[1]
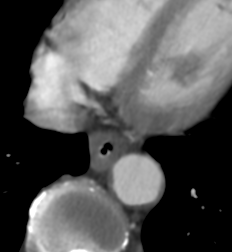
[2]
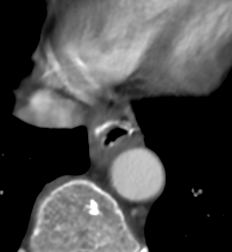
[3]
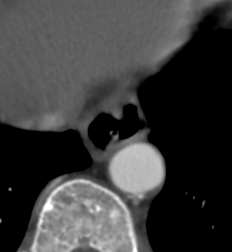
Axial CT angiography series of the aorta from top to bottom.
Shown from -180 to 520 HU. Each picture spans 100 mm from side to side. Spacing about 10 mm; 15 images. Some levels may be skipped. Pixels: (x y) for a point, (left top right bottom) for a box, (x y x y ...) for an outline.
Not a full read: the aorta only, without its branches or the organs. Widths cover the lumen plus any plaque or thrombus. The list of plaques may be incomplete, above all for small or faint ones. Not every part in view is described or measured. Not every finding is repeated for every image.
Image 3. Aorta outline (130 144 148 145 160 156 162 162 162 184 145 200 130 200 118 190 111 177 110 164 113 156): single lumen, without aneurysm or stenosis, about 24 mm across. Non-calcified wall material: (151 192), on the left posterior side.
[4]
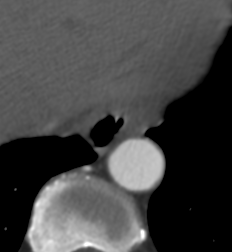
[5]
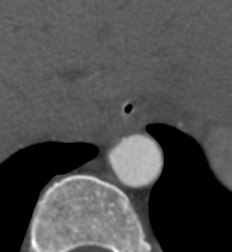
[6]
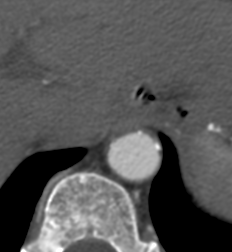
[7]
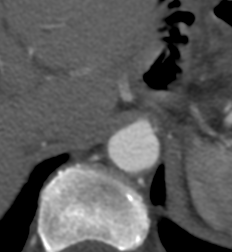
Image 6. Aorta outline (135 131 141 131 158 142 157 166 141 179 124 177 108 161 110 142): no aneurysm, dissection or stenosis, diameter about 22 mm. Wall calcification: (157 146), on the left anterior side.
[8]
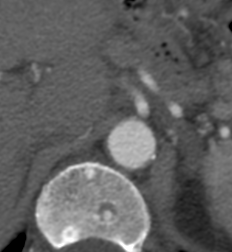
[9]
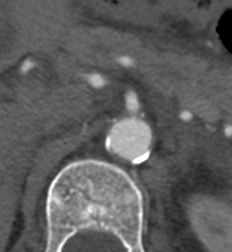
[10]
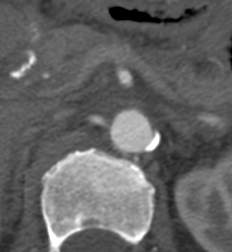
Image 8. Aorta outline (125 121 140 121 154 138 154 156 136 168 119 163 108 147 108 136): not aneurysmal, dissected or narrowed, 21 x 20 mm.
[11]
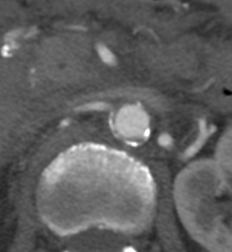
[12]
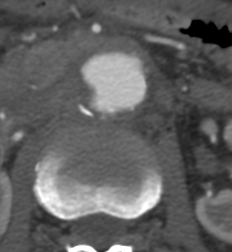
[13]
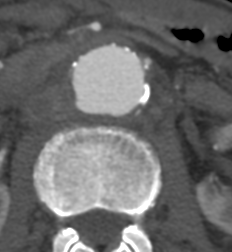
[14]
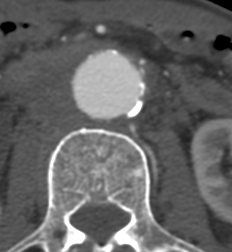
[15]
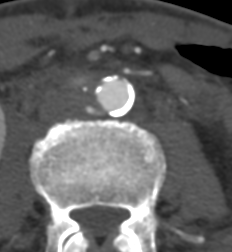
Image 12. Abdominal aorta outline (112 52 132 55 137 60 144 79 143 98 130 112 121 116 99 118 85 115 79 110 79 77 82 68 96 55): aneurysmal, about 30 mm across. Lumen: (118 80). Non-calcified wall material: (86 92), on the right side.
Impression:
Aneurysm of the abdominal aorta, seen from images 12 to 14, widest on image 13 (short axis about 33 mm). Calcified and non-calcified wall material.